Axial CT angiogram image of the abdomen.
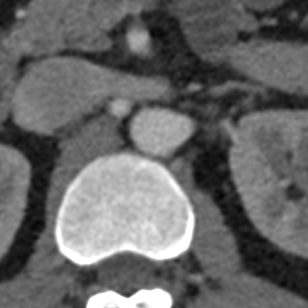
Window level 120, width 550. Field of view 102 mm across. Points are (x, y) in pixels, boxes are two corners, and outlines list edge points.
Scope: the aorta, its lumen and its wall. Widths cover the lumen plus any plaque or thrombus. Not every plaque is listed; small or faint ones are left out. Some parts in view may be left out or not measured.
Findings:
Abdominal aorta outline (145, 108) (184, 116) (191, 123) (189, 136) (167, 154) (147, 154) (132, 137) (132, 123): unremarkable, about 15 mm wide, cut at a slant.
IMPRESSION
Normal aorta here.